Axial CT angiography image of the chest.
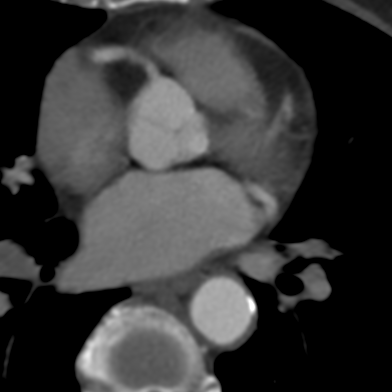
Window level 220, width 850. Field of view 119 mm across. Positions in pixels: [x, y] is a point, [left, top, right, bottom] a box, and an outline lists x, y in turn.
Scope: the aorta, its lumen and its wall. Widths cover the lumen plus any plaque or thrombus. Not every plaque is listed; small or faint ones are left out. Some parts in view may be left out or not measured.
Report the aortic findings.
Proximal ascending aorta: [129, 79, 208, 169]
- finding: not aneurysmal, dissected or narrowed
- size: measuring 27 by 24 mm
Descending thoracic aorta: [191, 276, 250, 343]
- finding: not aneurysmal, dissected or narrowed
- size: about 20 mm across